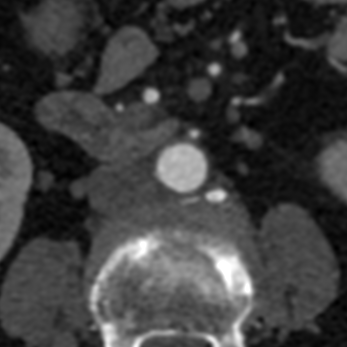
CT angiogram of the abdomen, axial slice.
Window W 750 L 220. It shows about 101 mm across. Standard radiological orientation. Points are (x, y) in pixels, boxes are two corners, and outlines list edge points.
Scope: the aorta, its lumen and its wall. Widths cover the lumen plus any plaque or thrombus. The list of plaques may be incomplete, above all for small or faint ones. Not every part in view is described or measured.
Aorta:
Abdominal aorta (157, 144)-(207, 191): single lumen, without aneurysm or stenosis, diameter about 14 mm.
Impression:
No aneurysm, dissection or stenosis here.